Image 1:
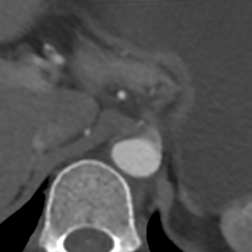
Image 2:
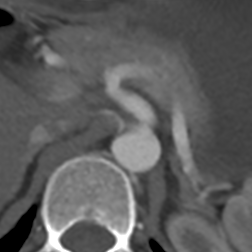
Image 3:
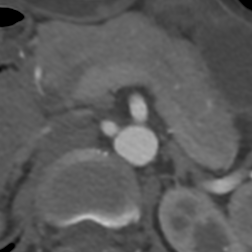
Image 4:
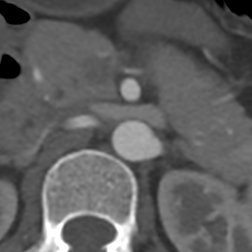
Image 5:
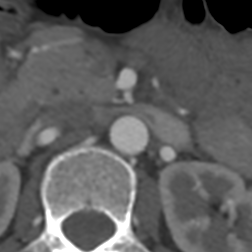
Axial CT angiogram series of the aorta from top to bottom.
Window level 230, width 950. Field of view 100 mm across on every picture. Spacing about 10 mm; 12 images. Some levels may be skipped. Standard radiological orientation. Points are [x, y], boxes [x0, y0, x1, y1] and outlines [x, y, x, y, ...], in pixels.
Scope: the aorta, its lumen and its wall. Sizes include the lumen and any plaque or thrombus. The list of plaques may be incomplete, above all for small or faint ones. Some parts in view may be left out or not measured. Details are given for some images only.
Image 2. Aorta [113, 129, 158, 170]: single lumen, without aneurysm or stenosis, measuring 18 by 16 mm.
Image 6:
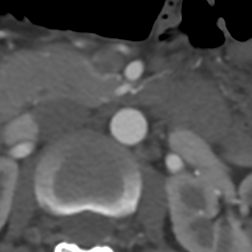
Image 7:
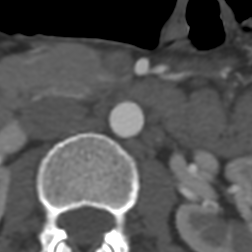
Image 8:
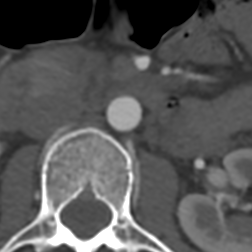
Image 7. Abdominal aorta [112, 103, 141, 134]: no aneurysm, dissection or stenosis, 13 x 12 mm.
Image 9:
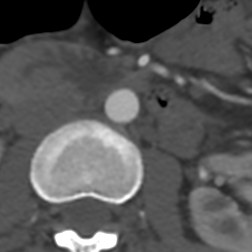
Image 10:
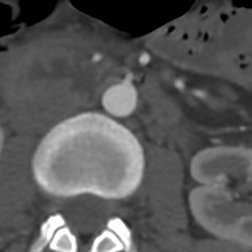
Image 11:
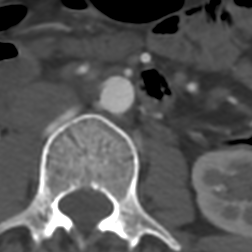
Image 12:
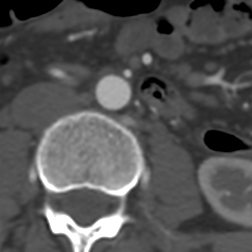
Image 12. Abdominal aorta [98, 76, 129, 107]: no aneurysm, dissection or stenosis, 13 x 12 mm.
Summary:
No aneurysm, dissection or stenosis on these images.